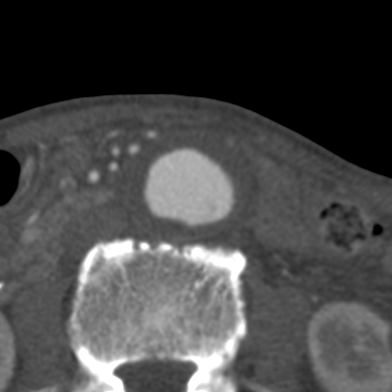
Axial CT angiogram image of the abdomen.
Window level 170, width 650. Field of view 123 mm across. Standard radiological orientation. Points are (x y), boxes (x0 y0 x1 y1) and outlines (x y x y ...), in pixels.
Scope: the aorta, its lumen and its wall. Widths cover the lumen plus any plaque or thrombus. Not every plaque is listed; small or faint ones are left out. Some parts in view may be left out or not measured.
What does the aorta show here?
Abdominal aorta: outline (172 126 197 126 217 135 230 146 243 172 243 197 230 223 217 234 187 244 167 242 147 232 133 216 125 191 127 171 140 145)
- finding: aneurysmal dilatation
- size: diameter about 37 mm
- contrast-filled lumen: outline (176 150 196 150 228 178 232 204 221 219 189 225 187 219 155 215 150 210 145 194 148 171 161 156), about 280 HU
- non-calcified wall material: (186 138), nearly circumferential